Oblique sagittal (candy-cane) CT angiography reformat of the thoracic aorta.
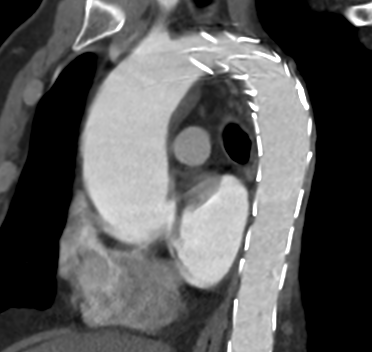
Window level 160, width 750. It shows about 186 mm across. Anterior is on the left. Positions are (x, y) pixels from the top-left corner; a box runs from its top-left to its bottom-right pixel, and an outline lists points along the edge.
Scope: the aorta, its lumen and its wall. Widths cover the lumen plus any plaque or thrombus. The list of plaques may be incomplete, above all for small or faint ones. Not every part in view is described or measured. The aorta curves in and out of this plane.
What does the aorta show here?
[{"segment": "aorta from the ascending part to the descending thoracic part", "location": "(83, 33)-(311, 351)", "finding": "mildly dilated in the ascending part", "size": "greatest width here about 41 mm", "non-calcified wall material": "(286, 288); (306, 180)"}]